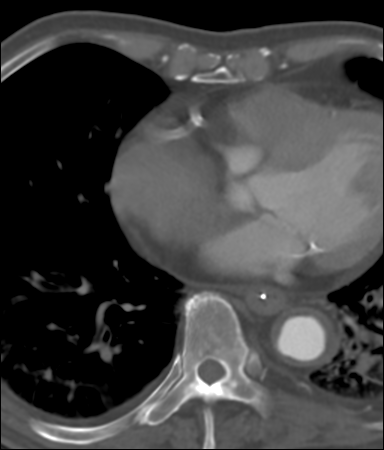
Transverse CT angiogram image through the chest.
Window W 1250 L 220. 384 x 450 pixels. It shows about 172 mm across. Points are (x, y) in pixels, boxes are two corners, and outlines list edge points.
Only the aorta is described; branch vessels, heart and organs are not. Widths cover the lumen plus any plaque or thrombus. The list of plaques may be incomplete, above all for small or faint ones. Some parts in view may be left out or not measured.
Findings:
Descending thoracic aorta outline (297, 309) (320, 312) (330, 321) (335, 332) (332, 353) (323, 363) (312, 368) (300, 368) (287, 362) (276, 348) (275, 331) (279, 321): no aneurysm, dissection or stenosis, diameter about 27 mm. Lumen: outline (294, 317) (313, 317) (323, 329) (324, 347) (314, 359) (296, 359) (278, 349) (278, 337) (282, 327). Non-calcified plaque or thrombus: (330, 334), nearly circumferential.
Impression:
No aneurysm, dissection or stenosis here. Non-calcified plaque or thrombus.